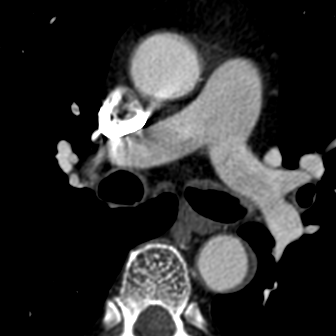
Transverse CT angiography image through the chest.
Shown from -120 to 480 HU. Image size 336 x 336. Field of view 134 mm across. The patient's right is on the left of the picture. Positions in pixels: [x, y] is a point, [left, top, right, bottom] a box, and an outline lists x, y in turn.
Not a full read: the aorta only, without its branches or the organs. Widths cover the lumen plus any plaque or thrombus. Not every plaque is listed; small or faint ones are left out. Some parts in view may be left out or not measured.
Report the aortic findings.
Ascending aorta [132, 35, 198, 99]: no aneurysm, dissection or stenosis, about 26 mm across. Contrast-filled lumen: near 310 HU.
Descending aorta [199, 237, 245, 289]: single lumen, without aneurysm or stenosis, 22 x 19 mm.